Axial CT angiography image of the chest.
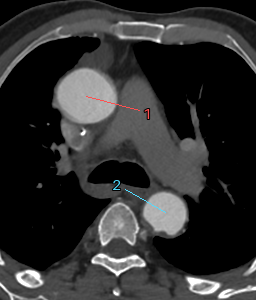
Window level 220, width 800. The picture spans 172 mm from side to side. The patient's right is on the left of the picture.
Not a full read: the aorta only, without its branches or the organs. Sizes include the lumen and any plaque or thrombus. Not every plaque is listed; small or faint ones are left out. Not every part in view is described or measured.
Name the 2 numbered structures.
1. Lumen of the ascending aorta.
2. Lumen of the descending aorta.
Borderline calibre of the ascending aorta. Atherosclerosis, with non-calcified plaque or thrombus.